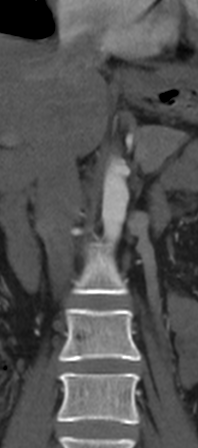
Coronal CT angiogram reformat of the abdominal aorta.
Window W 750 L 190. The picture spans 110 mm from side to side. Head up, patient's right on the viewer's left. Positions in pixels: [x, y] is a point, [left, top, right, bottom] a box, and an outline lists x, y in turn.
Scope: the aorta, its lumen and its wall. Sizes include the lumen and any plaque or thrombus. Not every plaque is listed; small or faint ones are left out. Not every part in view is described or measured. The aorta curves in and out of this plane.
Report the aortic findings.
Abdominal aorta [103, 163, 128, 238]: unremarkable, up to about 13 mm wide on this picture.